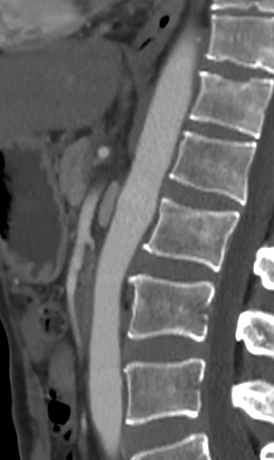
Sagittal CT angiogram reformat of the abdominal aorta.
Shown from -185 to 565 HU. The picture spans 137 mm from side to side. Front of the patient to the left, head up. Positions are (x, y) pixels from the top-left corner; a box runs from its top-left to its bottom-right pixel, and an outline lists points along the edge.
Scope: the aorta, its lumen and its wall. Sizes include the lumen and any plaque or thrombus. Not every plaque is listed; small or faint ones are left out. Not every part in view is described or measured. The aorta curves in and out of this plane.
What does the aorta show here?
Aorta from the diaphragm to the abdominal part: outline (181, 41) (192, 41) (195, 52) (191, 94) (169, 164) (158, 187) (154, 213) (130, 257) (120, 282) (118, 297) (119, 374) (122, 380) (120, 432) (100, 433) (92, 417) (89, 388) (96, 273) (116, 212) (117, 200) (132, 170) (141, 133) (157, 85) (169, 59)
- finding: unremarkable
- size: greatest width here about 19 mm